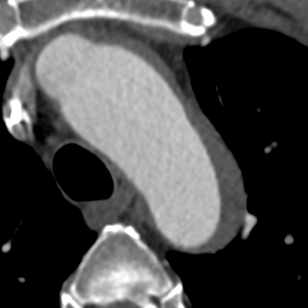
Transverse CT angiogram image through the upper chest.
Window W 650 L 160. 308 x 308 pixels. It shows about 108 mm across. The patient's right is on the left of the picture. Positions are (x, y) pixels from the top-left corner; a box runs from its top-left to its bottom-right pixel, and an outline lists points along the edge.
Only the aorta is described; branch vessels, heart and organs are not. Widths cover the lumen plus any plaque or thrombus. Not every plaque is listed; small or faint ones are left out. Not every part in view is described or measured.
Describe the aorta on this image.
Aortic arch outline (98, 33) (117, 33) (138, 40) (153, 50) (169, 67) (186, 102) (207, 117) (236, 155) (239, 174) (247, 187) (247, 214) (236, 233) (218, 247) (184, 249) (167, 238) (157, 226) (145, 195) (115, 161) (67, 121) (60, 102) (41, 83) (41, 71) (65, 35) (88, 39): mild dilatation, cut lengthwise, about 39 mm wide. Lumen: outline (65, 35) (77, 35) (92, 44) (119, 46) (135, 54) (165, 81) (179, 100) (186, 119) (209, 157) (217, 180) (219, 219) (205, 241) (184, 247) (167, 238) (157, 226) (145, 195) (115, 161) (67, 121) (60, 100) (44, 88) (41, 71), about 300 HU. Non-calcified wall material: (232, 192), near 50 HU.